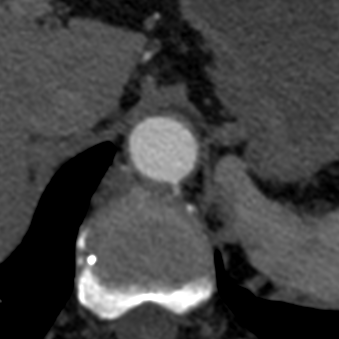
Axial CT angiography image of the aorta.
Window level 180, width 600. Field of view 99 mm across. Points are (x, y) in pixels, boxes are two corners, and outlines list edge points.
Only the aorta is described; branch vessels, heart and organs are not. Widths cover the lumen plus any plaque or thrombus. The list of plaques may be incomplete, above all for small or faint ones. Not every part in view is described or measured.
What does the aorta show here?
Aorta: (131, 119)-(195, 180)
- finding: not aneurysmal, dissected or narrowed
- size: measuring 20 by 17 mm